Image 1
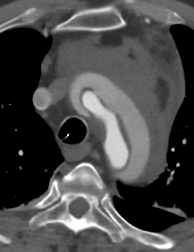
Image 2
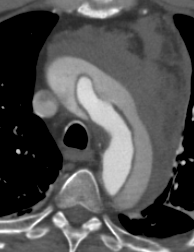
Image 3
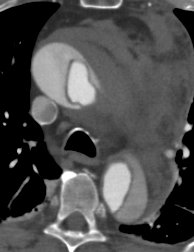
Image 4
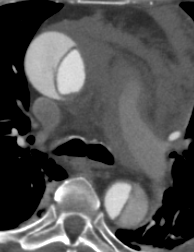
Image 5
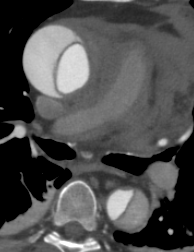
Axial CT series of the aorta from top to bottom.
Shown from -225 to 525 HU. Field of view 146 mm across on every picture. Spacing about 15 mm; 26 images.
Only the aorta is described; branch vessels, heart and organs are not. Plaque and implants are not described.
Images 1 to 5: ascending aorta, aortic arch and descending aorta.
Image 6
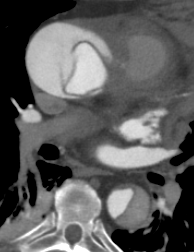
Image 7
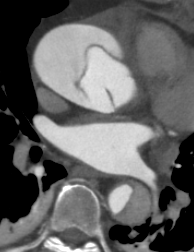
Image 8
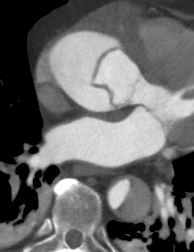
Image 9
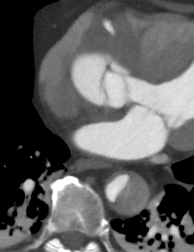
Images 6 to 9: ascending aorta and descending aorta.
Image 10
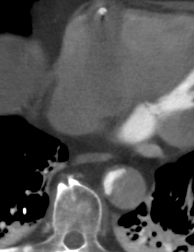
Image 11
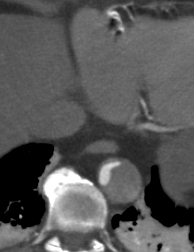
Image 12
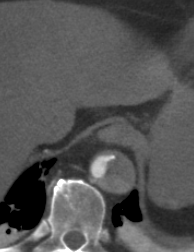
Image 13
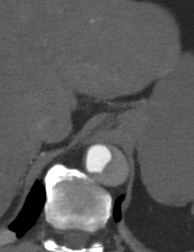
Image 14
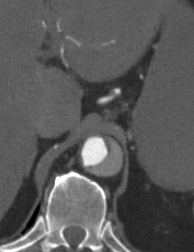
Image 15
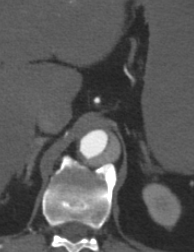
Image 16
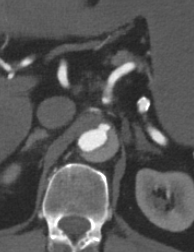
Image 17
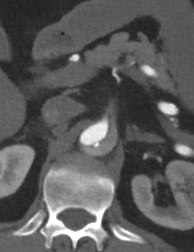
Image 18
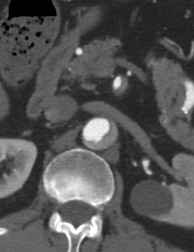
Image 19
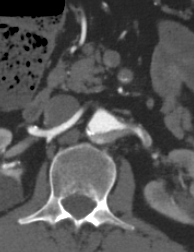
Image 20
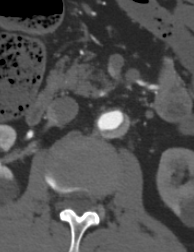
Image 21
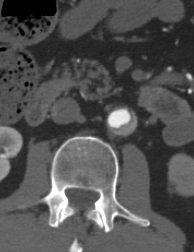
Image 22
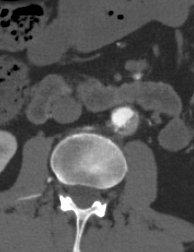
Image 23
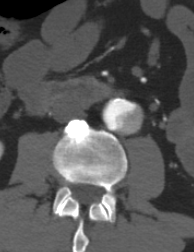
Images 21-23 pass through the abdominal aorta.
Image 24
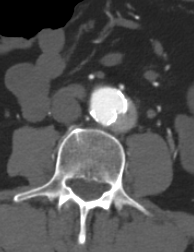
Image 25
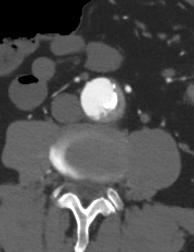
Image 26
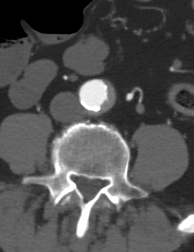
Images 24-26 pass through the abdominal aorta and aortic bifurcation.
Summary:
Contrast-enhanced, arterial phase. Diagnosis for the scan as a whole: untreated aortic dissection.